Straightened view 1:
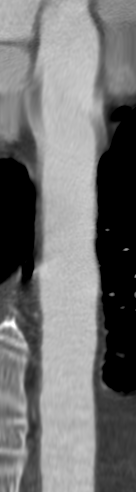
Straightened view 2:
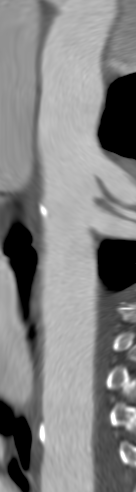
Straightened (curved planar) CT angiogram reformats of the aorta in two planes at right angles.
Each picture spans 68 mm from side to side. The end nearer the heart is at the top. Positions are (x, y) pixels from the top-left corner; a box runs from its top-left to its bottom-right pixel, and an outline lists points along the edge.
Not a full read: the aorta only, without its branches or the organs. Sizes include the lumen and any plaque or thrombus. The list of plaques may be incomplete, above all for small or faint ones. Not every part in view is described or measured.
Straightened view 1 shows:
Aorta from the ascending part to the descending thoracic part (30, 0)-(101, 491): single lumen, without aneurysm or stenosis, up to about 30 mm wide on this picture.
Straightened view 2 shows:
Aorta from the ascending part to the descending thoracic part (36, 0)-(106, 491): single lumen, without aneurysm or stenosis, up to about 30 mm wide on this picture. Calcified plaque: (42, 434).
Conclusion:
No aneurysm, dissection or stenosis here. Calcified plaque.